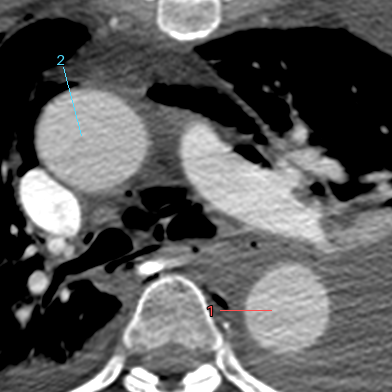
Axial CT angiography image of the chest.
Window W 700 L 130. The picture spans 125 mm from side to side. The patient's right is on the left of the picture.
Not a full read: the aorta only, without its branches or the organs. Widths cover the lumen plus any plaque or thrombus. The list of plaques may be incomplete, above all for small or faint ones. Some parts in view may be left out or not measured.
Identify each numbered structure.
1. Patent lumen of the descending thoracic aorta.
2. Patent lumen of the ascending aorta.
No aneurysm, dissection or stenosis here.